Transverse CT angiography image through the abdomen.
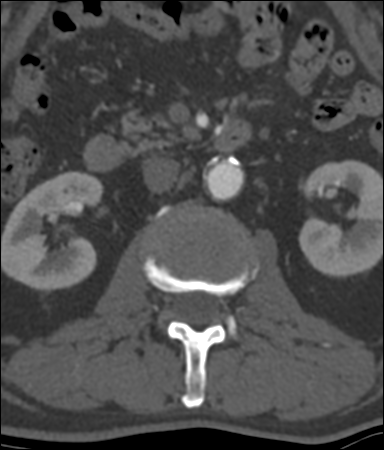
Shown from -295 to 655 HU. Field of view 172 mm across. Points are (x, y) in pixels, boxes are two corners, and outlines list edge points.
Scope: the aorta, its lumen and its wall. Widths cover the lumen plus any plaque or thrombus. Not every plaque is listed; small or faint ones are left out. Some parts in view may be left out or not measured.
FINDINGS
Abdominal aorta (203, 158)-(240, 197): single lumen, without aneurysm or stenosis, measuring 19 by 17 mm. Contrast-filled lumen: outline (222, 164) (237, 168) (240, 172) (240, 182) (230, 195) (218, 197) (210, 188) (209, 175), near 360 HU. Non-calcified wall material: (208, 170), on the right anterior side. Wall calcification: (234, 161), along the left anterior wall.
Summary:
No aneurysm, dissection or stenosis here. Atherosclerosis, with calcified plaque and non-calcified plaque or thrombus.